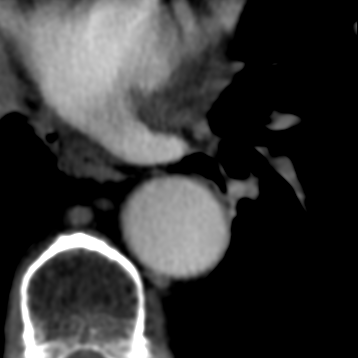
CT angiogram of the chest, axial slice.
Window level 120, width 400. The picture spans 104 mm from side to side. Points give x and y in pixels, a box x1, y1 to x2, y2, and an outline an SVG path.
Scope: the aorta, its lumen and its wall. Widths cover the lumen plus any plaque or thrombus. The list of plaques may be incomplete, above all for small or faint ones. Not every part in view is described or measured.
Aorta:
Descending aorta x1=128 y1=180 x2=226 y2=275: single lumen, without aneurysm or stenosis, about 29 mm across. Contrast-filled lumen: about 180 HU.
Impression:
No aneurysm, dissection or stenosis here.